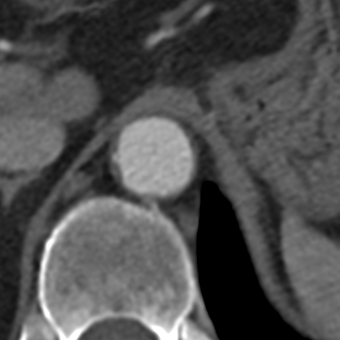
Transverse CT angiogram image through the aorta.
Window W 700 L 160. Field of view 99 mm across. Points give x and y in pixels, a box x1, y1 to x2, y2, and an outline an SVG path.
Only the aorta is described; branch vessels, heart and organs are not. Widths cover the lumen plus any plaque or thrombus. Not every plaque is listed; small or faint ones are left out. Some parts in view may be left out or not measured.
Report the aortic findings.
Aorta: outline M137 121H168L187 140L191 153L189 176L174 189L135 191L114 177L109 167V149L114 139Z
- finding: no aneurysm, dissection or stenosis
- size: measuring 24 by 21 mm
- non-calcified wall material: (x=114, y=160), on the right side, about 60 HU